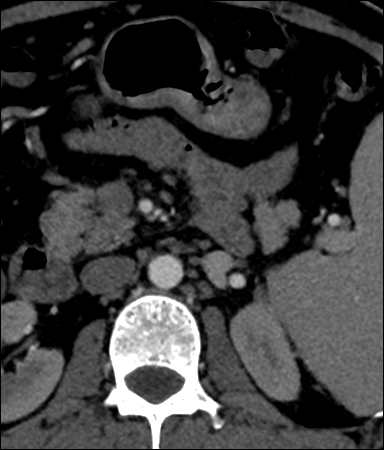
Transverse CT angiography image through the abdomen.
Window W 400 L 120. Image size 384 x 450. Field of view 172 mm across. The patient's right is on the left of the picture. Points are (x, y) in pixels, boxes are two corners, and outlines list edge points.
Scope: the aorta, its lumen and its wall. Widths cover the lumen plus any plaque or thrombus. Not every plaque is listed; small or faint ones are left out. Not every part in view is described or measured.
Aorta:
Abdominal aorta (150, 257)-(180, 287): not aneurysmal, dissected or narrowed, measuring 14 by 14 mm.
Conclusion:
No aneurysm, dissection or stenosis here.